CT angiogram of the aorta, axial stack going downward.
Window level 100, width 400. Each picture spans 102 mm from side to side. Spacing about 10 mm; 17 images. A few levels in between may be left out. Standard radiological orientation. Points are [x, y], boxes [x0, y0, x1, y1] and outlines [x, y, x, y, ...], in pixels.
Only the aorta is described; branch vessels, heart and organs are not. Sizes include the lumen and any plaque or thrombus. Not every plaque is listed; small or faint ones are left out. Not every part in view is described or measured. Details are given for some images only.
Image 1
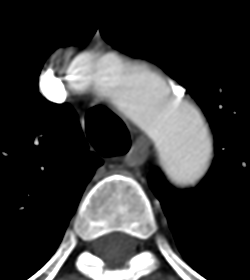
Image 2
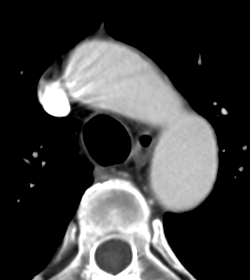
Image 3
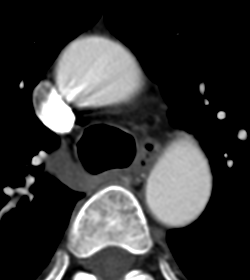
Image 1. Aortic arch outline [84, 54, 114, 54, 124, 63, 144, 66, 164, 81, 174, 81, 183, 90, 183, 99, 198, 112, 210, 144, 207, 166, 195, 182, 173, 182, 148, 133, 106, 95, 101, 95, 91, 86, 82, 86, 77, 81, 77, 66]: no aneurysm, dissection or stenosis, cut lengthwise, about 22 mm wide. Calcified plaque: [179, 90].
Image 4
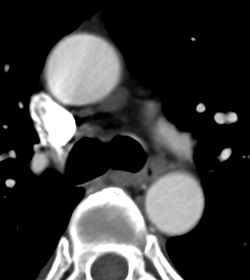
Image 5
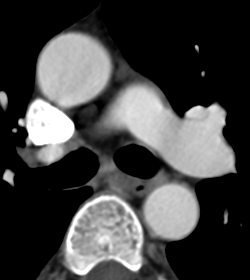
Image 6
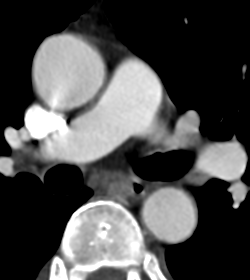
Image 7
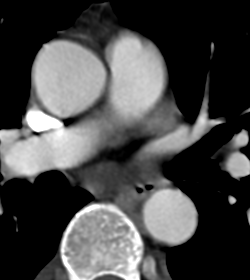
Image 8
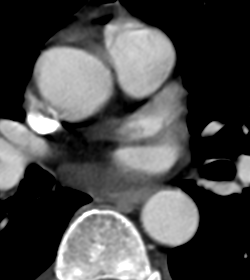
Image 7. Ascending aorta [35, 41, 103, 116]: not aneurysmal, dissected or narrowed, measuring 30 by 28 mm. Descending thoracic aorta [145, 189, 193, 241]: single lumen, without aneurysm or stenosis, about 21 mm across.
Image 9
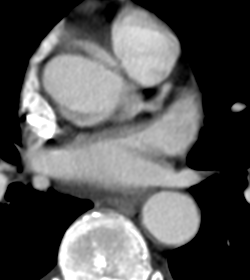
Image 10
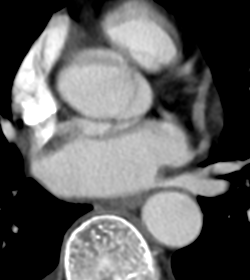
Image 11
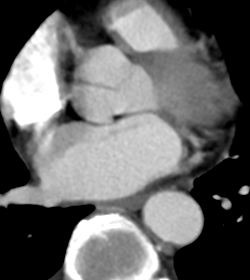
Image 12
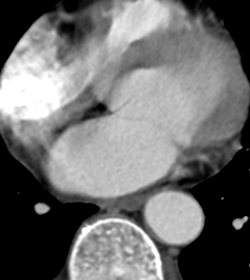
Image 12. Descending thoracic aorta [147, 193, 200, 243]: not aneurysmal, dissected or narrowed, measuring 23 by 20 mm.
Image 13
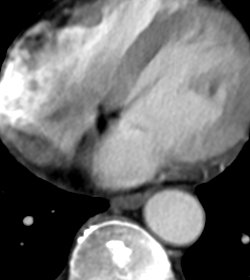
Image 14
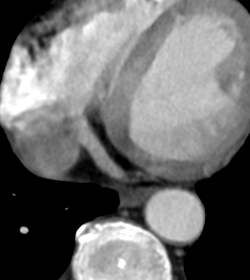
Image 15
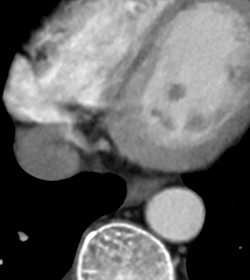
Image 13. Descending thoracic aorta [147, 191, 202, 243]: no aneurysm, dissection or stenosis, measuring 24 by 20 mm.
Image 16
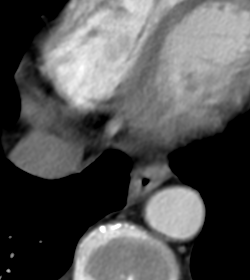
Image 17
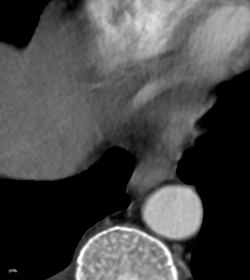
Image 17. Aorta [145, 188, 198, 236]: single lumen, without aneurysm or stenosis, measuring 22 by 20 mm.
Summary:
No aneurysm, dissection or stenosis on these images. Atherosclerosis, with aortic wall calcification.